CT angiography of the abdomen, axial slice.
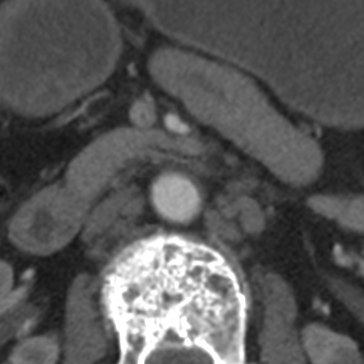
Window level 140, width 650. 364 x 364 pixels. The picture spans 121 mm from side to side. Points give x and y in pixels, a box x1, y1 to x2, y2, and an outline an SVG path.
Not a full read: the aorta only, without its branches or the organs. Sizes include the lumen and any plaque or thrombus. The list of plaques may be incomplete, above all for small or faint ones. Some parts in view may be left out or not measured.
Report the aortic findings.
Abdominal aorta outline M171 170L192 174L204 190L200 211L184 223L163 219L151 203L153 184Z: single lumen, without aneurysm or stenosis, 18 x 18 mm. Patent lumen: outline M165 174L184 176L198 192L200 201L189 219L173 221L155 207L153 185Z, about 240 HU.